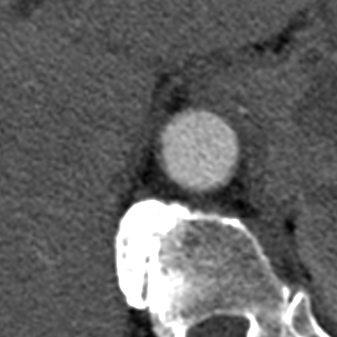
Transverse CT angiogram image through the aorta.
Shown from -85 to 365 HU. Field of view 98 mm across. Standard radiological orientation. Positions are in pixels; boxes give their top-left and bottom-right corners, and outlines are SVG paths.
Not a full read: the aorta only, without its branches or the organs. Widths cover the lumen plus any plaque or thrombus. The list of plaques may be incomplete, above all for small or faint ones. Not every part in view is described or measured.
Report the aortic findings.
Aorta: x1=164 y1=112 x2=234 y2=185
- finding: not aneurysmal, dissected or narrowed
- size: about 21 mm across
- lumen: about 210 HU